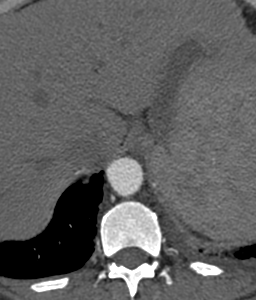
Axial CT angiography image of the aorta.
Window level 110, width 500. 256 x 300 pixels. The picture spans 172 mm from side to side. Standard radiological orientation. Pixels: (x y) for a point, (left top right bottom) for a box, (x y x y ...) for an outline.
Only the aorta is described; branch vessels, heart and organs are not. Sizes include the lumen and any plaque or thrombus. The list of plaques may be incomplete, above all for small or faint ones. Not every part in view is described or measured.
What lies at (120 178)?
Patent lumen of the aorta.
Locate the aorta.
(107 158 142 194).
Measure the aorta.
Measuring 25 by 23 mm.
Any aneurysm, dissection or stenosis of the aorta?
No aneurysm, dissection or stenosis.
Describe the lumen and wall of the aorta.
Patent lumen: about 220 HU.